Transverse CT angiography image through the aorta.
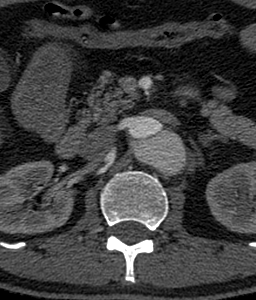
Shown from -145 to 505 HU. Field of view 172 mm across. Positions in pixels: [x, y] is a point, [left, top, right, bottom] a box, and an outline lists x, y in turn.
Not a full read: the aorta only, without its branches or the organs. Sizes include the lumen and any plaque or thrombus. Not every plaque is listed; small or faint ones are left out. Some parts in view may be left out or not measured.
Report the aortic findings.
Aorta [122, 116, 187, 176]: dissection, with two lumens, short axis about 31 mm (oblique cut). True lumen: outline [137, 116, 152, 117, 162, 125, 161, 131, 166, 130, 168, 132, 161, 134, 159, 130, 155, 134, 149, 135, 142, 140, 133, 137, 129, 133, 129, 127, 122, 127, 122, 121, 125, 118], on the right anterior side, about 260 HU. False lumen: outline [169, 132, 177, 135, 184, 149, 184, 156, 182, 157, 185, 159, 180, 162, 182, 165, 177, 171, 168, 168, 163, 171, 160, 170, 152, 164, 141, 161, 139, 159, 142, 157, 141, 155, 138, 157, 135, 156, 134, 153, 139, 149, 139, 141, 154, 138], on the left posterior side, about 190 HU. Non-calcified plaque or thrombus: [130, 139], on the right side; outline [142, 162, 152, 165, 165, 175, 159, 176, 152, 173, 141, 163], on the posterior side.